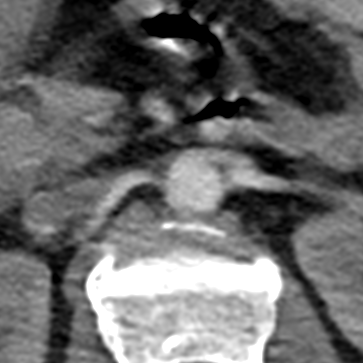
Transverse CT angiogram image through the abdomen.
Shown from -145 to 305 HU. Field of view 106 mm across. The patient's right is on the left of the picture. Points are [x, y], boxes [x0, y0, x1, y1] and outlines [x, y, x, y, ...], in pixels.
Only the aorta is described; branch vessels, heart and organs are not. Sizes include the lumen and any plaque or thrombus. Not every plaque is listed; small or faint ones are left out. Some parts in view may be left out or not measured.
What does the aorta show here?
Abdominal aorta: outline [181, 154, 211, 159, 225, 180, 216, 205, 197, 220, 185, 220, 166, 201, 166, 173]
- finding: no aneurysm, dissection or stenosis
- size: measuring 19 by 17 mm